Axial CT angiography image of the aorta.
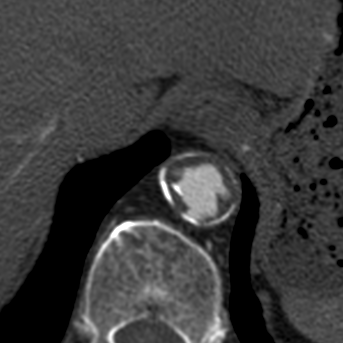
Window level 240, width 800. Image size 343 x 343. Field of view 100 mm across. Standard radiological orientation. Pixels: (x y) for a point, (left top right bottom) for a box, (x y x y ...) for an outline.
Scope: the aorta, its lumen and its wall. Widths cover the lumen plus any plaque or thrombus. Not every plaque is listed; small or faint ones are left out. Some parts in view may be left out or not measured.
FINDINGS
Aorta (160 145 237 224): non-enhancing wall thickening beside a narrowed lumen, measuring 24 by 22 mm. Contrast-filled lumen: outline (205 165 221 175 224 192 214 194 218 209 213 214 193 218 187 213 190 207 183 194 174 187 183 180 186 168), taking 35% of the vessel's area, near 360 HU. Wall thickening: (179 202), on the right posterior side; outline (188 152 209 152 218 161 228 161 230 187 222 185 222 175 207 162 200 167 186 167 181 181 169 176 174 161), on the anterior side; (221 200), on the left posterior side.
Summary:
Non-enhancing wall thickening of the aorta.